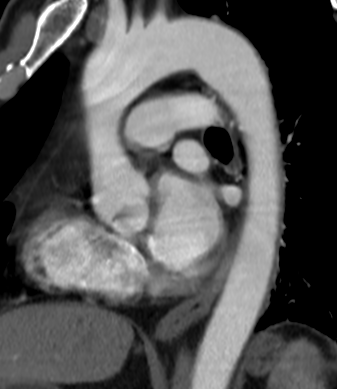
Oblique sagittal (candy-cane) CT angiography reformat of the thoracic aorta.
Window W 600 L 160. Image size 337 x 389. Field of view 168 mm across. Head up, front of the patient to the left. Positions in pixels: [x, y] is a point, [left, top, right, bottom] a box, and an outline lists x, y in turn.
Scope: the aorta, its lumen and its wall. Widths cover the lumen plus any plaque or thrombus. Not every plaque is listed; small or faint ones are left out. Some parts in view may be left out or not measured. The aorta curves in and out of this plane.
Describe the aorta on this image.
Aorta from the ascending part to the descending thoracic part [76, 16, 284, 388]: single lumen, without aneurysm or stenosis, greatest width here about 29 mm. Non-calcified plaque or thrombus: [277, 234]; outline [273, 122, 279, 122, 281, 125, 279, 138, 284, 165, 283, 211, 280, 219, 277, 218, 277, 172, 275, 171].